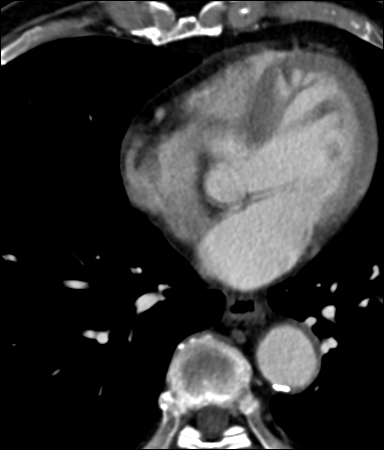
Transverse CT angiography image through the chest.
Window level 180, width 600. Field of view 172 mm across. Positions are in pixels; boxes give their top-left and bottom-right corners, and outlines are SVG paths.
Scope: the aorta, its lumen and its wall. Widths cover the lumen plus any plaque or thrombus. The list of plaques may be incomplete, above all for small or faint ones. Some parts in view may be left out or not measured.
Aorta:
Descending thoracic aorta outline M281 321H293L305 327L320 351V363L314 378L305 386L292 390H276L264 375L258 357L261 342L269 330Z: not aneurysmal, dissected or narrowed, diameter about 29 mm. Patent lumen: outline M281 327L299 330L311 345L315 360L314 368L302 384L278 383L274 378H267L260 367L258 351L261 342L272 330Z, about 280 HU. Non-calcified wall material: (x=308, y=335), along the left anterior wall, about 80 HU. Wall calcification: (x=277, y=387), on the posterior side.
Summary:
No aneurysm, dissection or stenosis here. Atherosclerosis, with calcified and non-calcified wall material.